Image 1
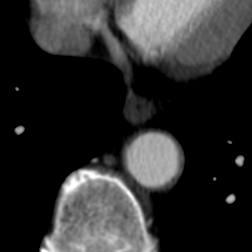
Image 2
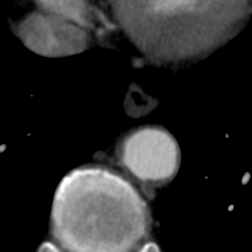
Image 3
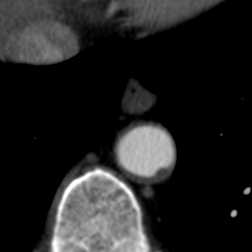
Axial CT angiography series of the aorta from top to bottom.
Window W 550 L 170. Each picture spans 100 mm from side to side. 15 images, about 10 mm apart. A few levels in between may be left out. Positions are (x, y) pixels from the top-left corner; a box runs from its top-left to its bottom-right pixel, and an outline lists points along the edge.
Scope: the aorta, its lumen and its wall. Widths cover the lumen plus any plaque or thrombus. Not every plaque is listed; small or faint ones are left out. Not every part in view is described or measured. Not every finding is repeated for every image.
Image 1. Descending aorta (127, 134)-(176, 187): not aneurysmal, dissected or narrowed, measuring 22 by 20 mm.
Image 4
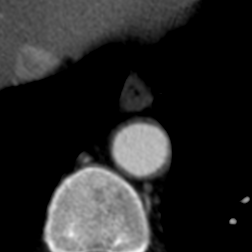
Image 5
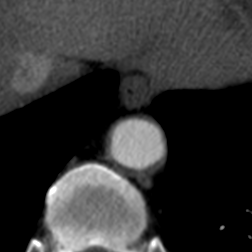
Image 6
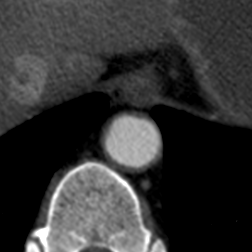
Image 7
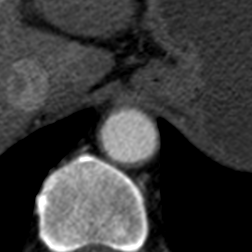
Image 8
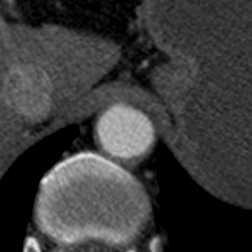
Image 4. Descending aorta (113, 123)-(166, 175): not aneurysmal, dissected or narrowed, about 21 mm across.
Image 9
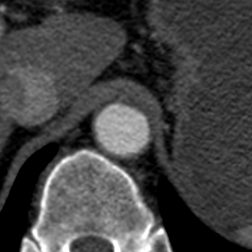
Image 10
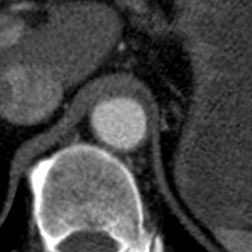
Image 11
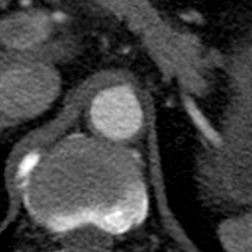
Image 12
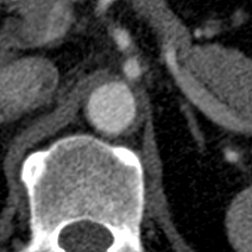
Image 12. Aorta (88, 83)-(134, 133): single lumen, without aneurysm or stenosis, measuring 20 by 19 mm.
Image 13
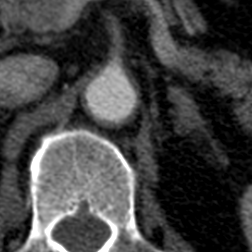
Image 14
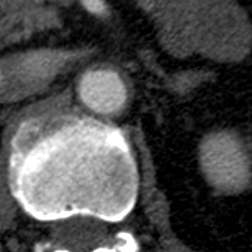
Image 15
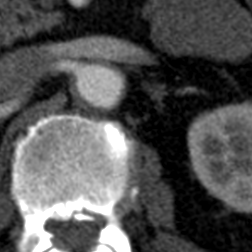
Image 15. Abdominal aorta (76, 64)-(122, 107): single lumen, without aneurysm or stenosis, about 16 mm wide, cut at a slant.
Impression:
No aneurysm, dissection or stenosis on these images. Atherosclerosis, with non-calcified plaque or thrombus.